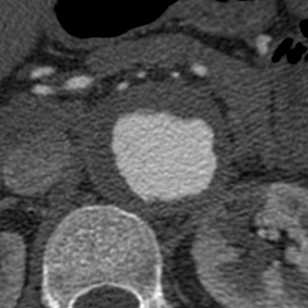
Axial CT angiography image of the abdomen.
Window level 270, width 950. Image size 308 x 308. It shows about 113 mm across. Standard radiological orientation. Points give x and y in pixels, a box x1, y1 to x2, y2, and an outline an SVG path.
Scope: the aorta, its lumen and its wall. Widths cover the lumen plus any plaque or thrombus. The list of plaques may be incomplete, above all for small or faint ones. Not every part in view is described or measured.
FINDINGS
Abdominal aorta outline M150 87L176 90L195 98L212 113L223 133L224 165L217 185L197 205L180 212L154 214L121 203L106 190L93 164V135L106 109L121 96Z: aneurysmal dilatation, about 48 mm across. Contrast-filled lumen: (x=152, y=138). Non-calcified plaque or thrombus: (x=175, y=104), around most of the circumference.
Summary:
Aneurysm of the abdominal aorta. Non-calcified plaque or thrombus.